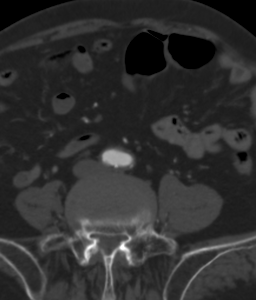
Axial CT angiography image of the abdomen.
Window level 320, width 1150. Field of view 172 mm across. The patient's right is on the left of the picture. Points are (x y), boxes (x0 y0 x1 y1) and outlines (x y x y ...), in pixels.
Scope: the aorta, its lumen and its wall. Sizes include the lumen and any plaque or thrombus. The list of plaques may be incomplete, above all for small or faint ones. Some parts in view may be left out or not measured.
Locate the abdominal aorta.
(102 149 132 167).
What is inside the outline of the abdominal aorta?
Patent lumen: near 490 HU.
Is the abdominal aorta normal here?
Not aneurysmal, dissected or narrowed.
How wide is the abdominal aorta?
At or near the bifurcation, short axis about 11 mm.